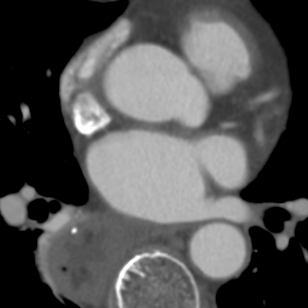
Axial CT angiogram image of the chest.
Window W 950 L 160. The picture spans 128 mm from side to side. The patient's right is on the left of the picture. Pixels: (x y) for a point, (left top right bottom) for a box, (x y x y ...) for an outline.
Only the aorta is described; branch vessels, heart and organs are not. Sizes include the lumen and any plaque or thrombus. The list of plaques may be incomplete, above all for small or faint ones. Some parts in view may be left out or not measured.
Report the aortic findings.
Proximal ascending aorta (105 46 205 120): not aneurysmal, dissected or narrowed, short axis about 30 mm (oblique cut).
Descending aorta (190 223 244 276): no aneurysm, dissection or stenosis, about 23 mm across. Contrast-filled lumen: about 350 HU.